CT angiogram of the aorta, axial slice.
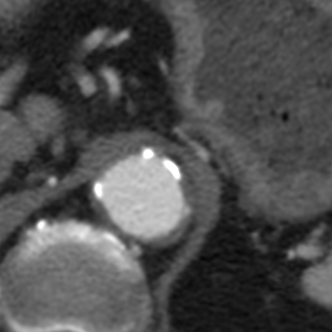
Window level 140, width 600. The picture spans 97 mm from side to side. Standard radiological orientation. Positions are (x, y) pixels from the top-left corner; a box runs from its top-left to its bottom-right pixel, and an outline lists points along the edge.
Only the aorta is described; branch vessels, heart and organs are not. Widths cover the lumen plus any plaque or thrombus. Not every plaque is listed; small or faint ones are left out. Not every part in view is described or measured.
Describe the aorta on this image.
Aorta (90, 150)-(191, 243): mildly dilated, diameter about 28 mm. Contrast-filled lumen: (142, 198). Non-calcified plaque or thrombus: (103, 211), on the right side; outline (182, 183) (191, 193) (186, 229) (170, 243) (146, 243) (145, 237) (165, 233) (178, 222), along the left posterior wall. Wall calcification: (98, 188), on the right side; (148, 153), along the anterior wall; (173, 168), along the left anterior wall.